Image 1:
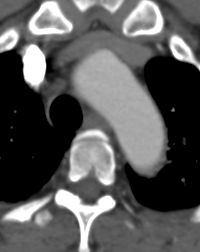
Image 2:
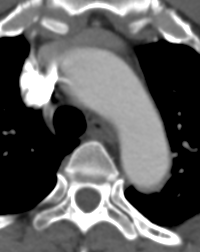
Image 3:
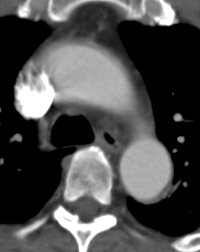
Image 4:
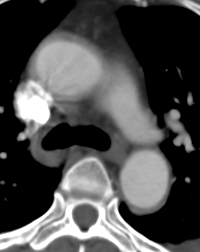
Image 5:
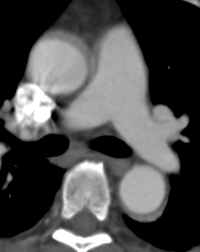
Consecutive axial CT angiography images running from head to feet.
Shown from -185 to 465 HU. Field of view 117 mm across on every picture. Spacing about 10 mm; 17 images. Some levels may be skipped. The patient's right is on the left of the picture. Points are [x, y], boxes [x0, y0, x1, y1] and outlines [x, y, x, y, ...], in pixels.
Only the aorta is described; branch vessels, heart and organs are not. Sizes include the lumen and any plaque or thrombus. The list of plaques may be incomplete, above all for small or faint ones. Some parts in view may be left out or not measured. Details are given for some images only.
Image 5. Ascending aorta outline [44, 40, 60, 40, 79, 51, 83, 58, 85, 73, 80, 83, 73, 89, 65, 92, 51, 92, 45, 85, 40, 84, 32, 77, 30, 70, 31, 57, 34, 48]: single lumen, without aneurysm or stenosis, 34 x 30 mm. Descending aorta outline [135, 167, 151, 168, 163, 181, 161, 201, 154, 209, 147, 212, 131, 210, 121, 197, 121, 183, 124, 177]: unremarkable, about 26 mm across.
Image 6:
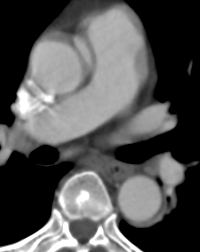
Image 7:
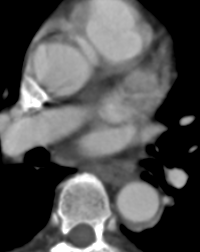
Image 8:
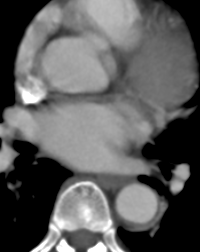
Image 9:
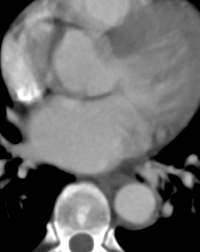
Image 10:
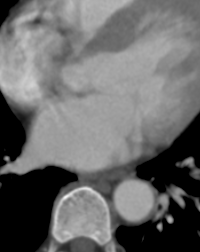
Image 7. Proximal ascending aorta outline [50, 45, 62, 45, 76, 49, 88, 63, 88, 71, 84, 80, 77, 88, 68, 93, 63, 93, 59, 85, 53, 85, 48, 80, 39, 79, 34, 71, 34, 55, 38, 48]: single lumen, without aneurysm or stenosis, short axis about 26 mm (oblique cut). Descending aorta outline [131, 184, 143, 184, 156, 195, 156, 210, 147, 219, 133, 220, 126, 217, 120, 210, 118, 204, 119, 195]: unremarkable, diameter about 22 mm.
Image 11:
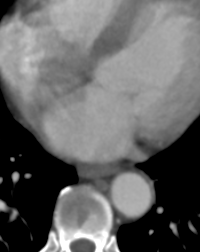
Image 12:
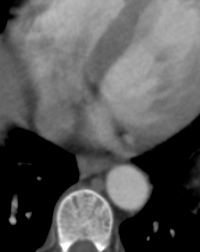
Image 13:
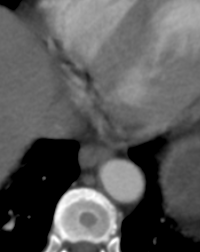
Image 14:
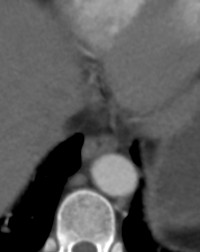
Image 14. Descending aorta outline [109, 156, 124, 159, 132, 167, 132, 171, 135, 174, 133, 186, 121, 194, 111, 194, 105, 191, 94, 177, 96, 164, 102, 158]: unremarkable, measuring 25 by 22 mm.
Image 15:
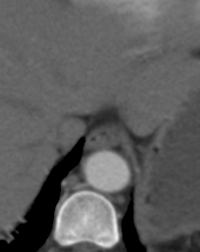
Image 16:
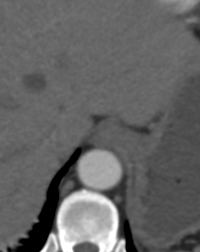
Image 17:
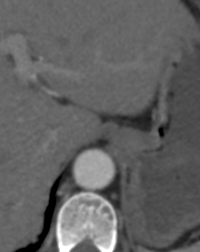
Image 15. Descending aorta outline [103, 152, 110, 152, 125, 164, 127, 178, 118, 188, 99, 188, 88, 180, 88, 161, 98, 153]: normal, diameter about 23 mm.
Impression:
No dissection or stenosis on these images.